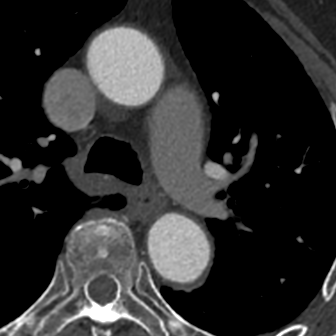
Axial CT angiography image of the chest.
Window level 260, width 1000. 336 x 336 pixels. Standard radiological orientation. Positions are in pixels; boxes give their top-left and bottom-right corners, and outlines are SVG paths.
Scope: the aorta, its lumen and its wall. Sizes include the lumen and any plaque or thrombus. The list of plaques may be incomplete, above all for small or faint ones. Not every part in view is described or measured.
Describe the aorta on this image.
Ascending aorta: x1=88 y1=27 x2=163 y2=104
- finding: single lumen, without aneurysm or stenosis
Descending aorta: x1=145 y1=212 x2=213 y2=286
- finding: no dissection or stenosis seen
- lumen: (x=182, y=258)
- non-calcified plaque or thrombus: (x=205, y=272), along the left posterior wall, about 70 HU